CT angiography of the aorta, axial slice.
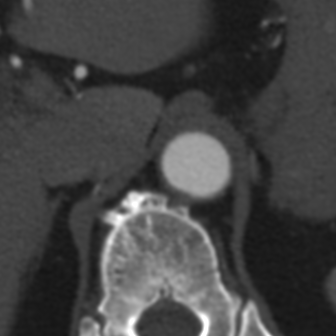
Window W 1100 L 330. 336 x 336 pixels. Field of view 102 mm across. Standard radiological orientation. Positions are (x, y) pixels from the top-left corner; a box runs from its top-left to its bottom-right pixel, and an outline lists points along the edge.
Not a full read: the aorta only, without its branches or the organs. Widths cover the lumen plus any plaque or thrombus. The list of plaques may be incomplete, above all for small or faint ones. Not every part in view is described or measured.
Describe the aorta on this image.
[{"segment": "aorta", "location": "(162, 133)-(229, 196)", "finding": "no aneurysm, dissection or stenosis", "size": "diameter about 20 mm"}]